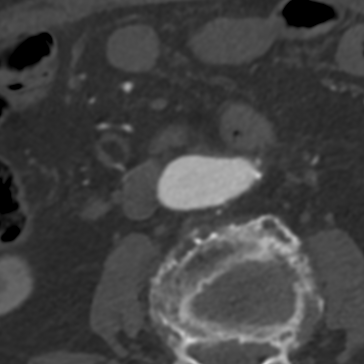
Transverse CT angiogram image through the abdomen.
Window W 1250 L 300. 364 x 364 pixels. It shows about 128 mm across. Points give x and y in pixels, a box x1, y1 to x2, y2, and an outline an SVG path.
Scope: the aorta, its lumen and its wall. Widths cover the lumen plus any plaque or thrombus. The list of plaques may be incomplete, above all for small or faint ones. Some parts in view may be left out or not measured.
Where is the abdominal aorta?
x1=157 y1=156 x2=262 y2=208.
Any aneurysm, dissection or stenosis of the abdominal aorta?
Single lumen, without aneurysm or stenosis.
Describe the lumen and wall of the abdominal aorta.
Lumen: near 490 HU.
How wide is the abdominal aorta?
Seen along its length, about 19 mm in width.